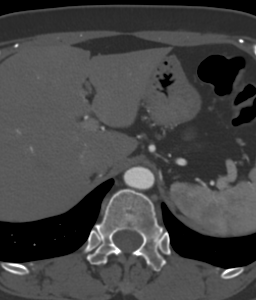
Axial CT angiogram image of the aorta.
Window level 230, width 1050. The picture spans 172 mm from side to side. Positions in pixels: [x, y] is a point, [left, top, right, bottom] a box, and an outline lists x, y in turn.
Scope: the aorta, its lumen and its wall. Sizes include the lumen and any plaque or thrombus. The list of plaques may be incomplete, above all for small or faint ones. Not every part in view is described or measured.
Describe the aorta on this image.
Aorta [124, 167, 153, 189]: single lumen, without aneurysm or stenosis, about 15 mm wide, cut at a slant.